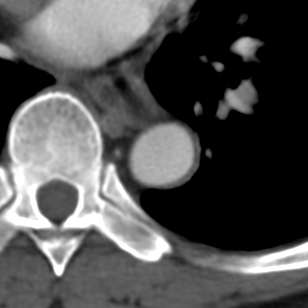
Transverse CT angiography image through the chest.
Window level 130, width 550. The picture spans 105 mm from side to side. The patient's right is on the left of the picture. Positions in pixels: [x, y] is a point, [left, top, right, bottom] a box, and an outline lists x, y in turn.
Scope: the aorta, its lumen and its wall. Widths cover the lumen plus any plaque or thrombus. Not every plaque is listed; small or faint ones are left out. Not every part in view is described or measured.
Aorta:
Descending thoracic aorta [131, 122, 197, 186]: no aneurysm, dissection or stenosis, diameter about 23 mm. Lumen: outline [162, 125, 175, 125, 185, 131, 191, 141, 191, 164, 179, 178, 152, 184, 133, 171, 133, 150, 144, 135].
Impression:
No aneurysm, dissection or stenosis here.